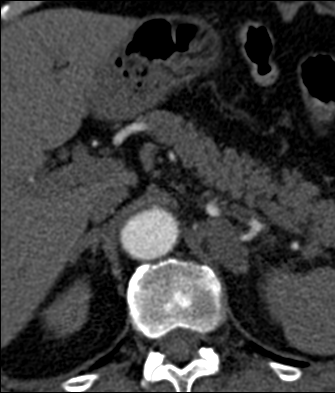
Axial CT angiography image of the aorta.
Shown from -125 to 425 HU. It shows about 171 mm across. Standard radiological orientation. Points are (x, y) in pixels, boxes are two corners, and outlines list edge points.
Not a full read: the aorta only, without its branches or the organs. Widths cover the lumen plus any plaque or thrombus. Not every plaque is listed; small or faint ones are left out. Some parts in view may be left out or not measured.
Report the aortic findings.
Aorta outline (152, 207) (159, 207) (173, 217) (177, 229) (175, 241) (160, 256) (135, 257) (123, 246) (122, 229) (137, 214) (148, 211): mild dilatation, about 27 mm across. Lumen: about 280 HU.